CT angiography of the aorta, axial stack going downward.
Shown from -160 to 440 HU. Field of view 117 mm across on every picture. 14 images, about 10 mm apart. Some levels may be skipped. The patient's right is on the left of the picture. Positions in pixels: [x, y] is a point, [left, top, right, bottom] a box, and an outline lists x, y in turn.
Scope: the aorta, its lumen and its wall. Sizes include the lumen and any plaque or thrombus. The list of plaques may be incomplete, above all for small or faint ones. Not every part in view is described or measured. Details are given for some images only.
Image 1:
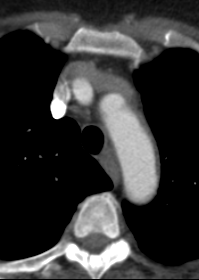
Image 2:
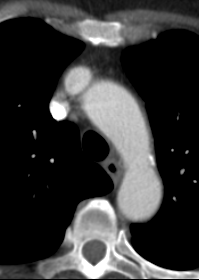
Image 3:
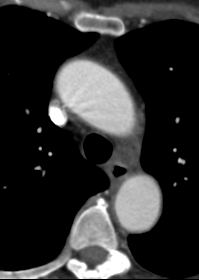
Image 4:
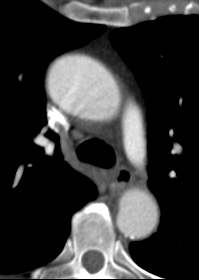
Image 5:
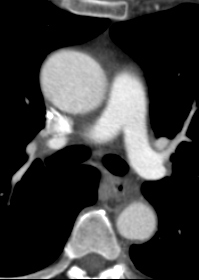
Image 4. Ascending aorta outline [75, 56, 90, 58, 98, 62, 112, 76, 118, 91, 118, 105, 116, 112, 111, 117, 94, 119, 67, 113, 50, 96, 49, 75, 52, 67, 58, 60, 64, 57]: no dissection or stenosis seen; the true width is hard to judge on this cut, about 34 mm wide, cut at a slant. Descending thoracic aorta outline [130, 190, 144, 192, 152, 200, 156, 208, 155, 224, 143, 236, 136, 238, 124, 237, 119, 232, 119, 228, 114, 221, 114, 205, 116, 201]: not aneurysmal, dissected or narrowed, 29 x 25 mm. Non-calcified wall material: [116, 208], along the right wall.
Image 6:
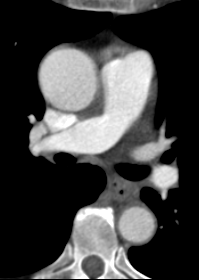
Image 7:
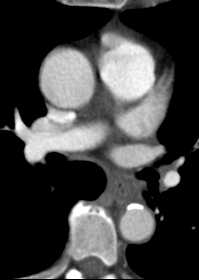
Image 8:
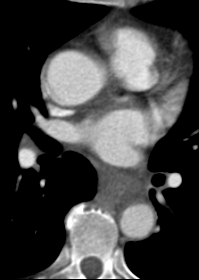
Image 8. Ascending aorta outline [64, 52, 81, 53, 104, 71, 104, 80, 101, 83, 101, 87, 89, 99, 78, 105, 59, 105, 44, 92, 49, 63, 59, 53]: not aneurysmal, dissected or narrowed, diameter about 33 mm. Descending thoracic aorta outline [138, 205, 144, 205, 149, 208, 153, 215, 153, 223, 144, 235, 129, 236, 121, 227, 122, 218, 128, 208]: not aneurysmal, dissected or narrowed, about 19 mm across.
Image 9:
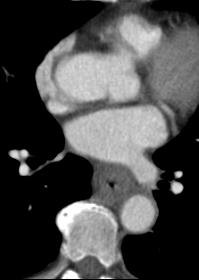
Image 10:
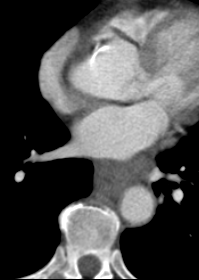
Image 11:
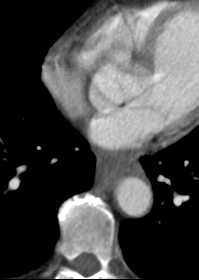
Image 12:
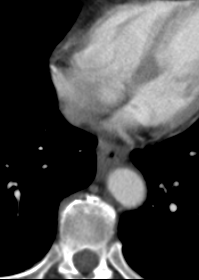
Image 11. Descending thoracic aorta outline [126, 179, 140, 180, 148, 188, 148, 203, 146, 208, 139, 214, 128, 213, 118, 201, 118, 188]: no aneurysm, dissection or stenosis, 22 x 19 mm.
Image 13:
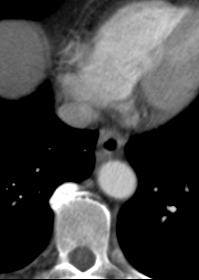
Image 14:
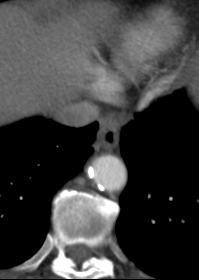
Image 14. Descending thoracic aorta outline [98, 155, 112, 156, 123, 166, 124, 181, 117, 188, 99, 190, 88, 177, 91, 160]: single lumen, without aneurysm or stenosis, diameter about 22 mm. Contrast-filled lumen: [109, 172]. Wall calcification: [90, 172], along the right wall; [101, 188], on the right posterior side.
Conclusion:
Borderline calibre of the ascending aorta, seen from images 5 to 10. No dissection or stenosis on these images. Atherosclerosis, with calcified and non-calcified wall material.